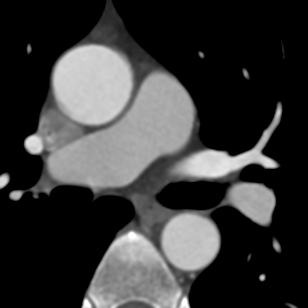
CT angiogram of the chest, axial slice.
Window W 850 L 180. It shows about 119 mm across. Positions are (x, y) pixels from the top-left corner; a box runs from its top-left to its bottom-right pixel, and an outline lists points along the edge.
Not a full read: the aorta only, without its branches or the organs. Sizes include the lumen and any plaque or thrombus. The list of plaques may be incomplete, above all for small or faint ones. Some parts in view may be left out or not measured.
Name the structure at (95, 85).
Contrast-filled lumen of the ascending aorta.
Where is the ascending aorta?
(54, 45)-(131, 124).
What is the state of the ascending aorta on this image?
Single lumen, without aneurysm or stenosis.
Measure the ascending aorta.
31 x 30 mm.
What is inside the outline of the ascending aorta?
Contrast-filled lumen: near 430 HU.
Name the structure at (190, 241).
Contrast-filled lumen of the descending thoracic aorta.
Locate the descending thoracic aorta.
(161, 213)-(219, 270).
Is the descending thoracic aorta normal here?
Not aneurysmal, dissected or narrowed.
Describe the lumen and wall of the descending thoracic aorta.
Contrast-filled lumen: about 400 HU.
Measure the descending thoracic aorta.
Measuring 23 by 22 mm.